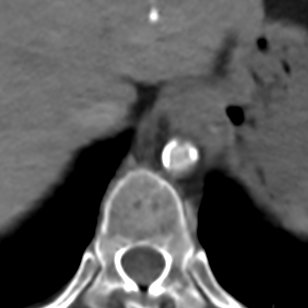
Transverse CT angiography image through the aorta.
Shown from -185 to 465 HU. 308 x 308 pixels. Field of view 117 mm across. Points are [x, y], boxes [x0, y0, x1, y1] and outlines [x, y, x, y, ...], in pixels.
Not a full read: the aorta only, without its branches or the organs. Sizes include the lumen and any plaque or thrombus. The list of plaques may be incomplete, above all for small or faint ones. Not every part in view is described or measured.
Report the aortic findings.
[{"segment": "aorta", "location": "[162, 140, 196, 171]", "finding": "not aneurysmal, dissected or narrowed", "size": "13 x 12 mm", "wall calcification": "[165, 157], on the right side; [193, 154], along the left wall"}]